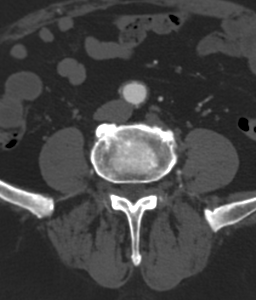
CT angiogram of the abdomen, axial slice.
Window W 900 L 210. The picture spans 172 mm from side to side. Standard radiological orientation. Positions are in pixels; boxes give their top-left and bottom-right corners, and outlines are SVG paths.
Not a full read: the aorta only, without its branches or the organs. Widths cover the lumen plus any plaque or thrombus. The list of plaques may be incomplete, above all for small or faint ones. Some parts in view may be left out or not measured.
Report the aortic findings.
[{"segment": "abdominal aorta", "location": "x1=120 y1=79 x2=149 y2=107", "finding": "single lumen, without aneurysm or stenosis", "size": "about 20 mm across", "contrast-filled lumen": "outline M128 83H140L145 86L146 96L137 106L126 101L121 92V88Z"}]